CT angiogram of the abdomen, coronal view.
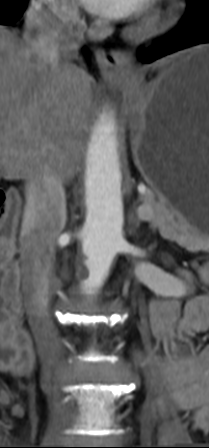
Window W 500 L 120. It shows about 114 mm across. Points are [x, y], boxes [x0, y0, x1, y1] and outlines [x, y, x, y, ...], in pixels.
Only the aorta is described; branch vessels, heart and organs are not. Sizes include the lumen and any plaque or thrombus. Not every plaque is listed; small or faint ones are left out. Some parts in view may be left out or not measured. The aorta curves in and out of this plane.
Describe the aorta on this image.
Abdominal aorta outline [103, 110, 111, 110, 115, 119, 121, 176, 122, 234, 118, 251, 101, 286, 94, 293, 86, 293, 78, 281, 76, 270, 77, 241, 80, 240, 78, 234, 86, 221, 87, 212, 84, 185, 87, 142, 98, 118, 97, 112]: no aneurysm, dissection or stenosis, up to about 22 mm wide on this picture. Non-calcified plaque or thrombus: outline [78, 241, 81, 242, 81, 250, 85, 256, 83, 262, 88, 271, 86, 279, 81, 280, 78, 277, 79, 271, 76, 269], near 30 HU.